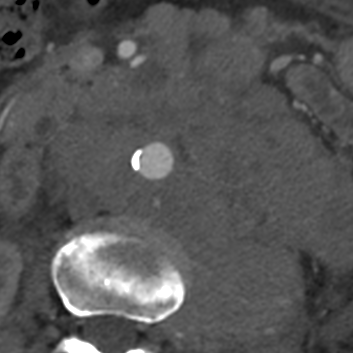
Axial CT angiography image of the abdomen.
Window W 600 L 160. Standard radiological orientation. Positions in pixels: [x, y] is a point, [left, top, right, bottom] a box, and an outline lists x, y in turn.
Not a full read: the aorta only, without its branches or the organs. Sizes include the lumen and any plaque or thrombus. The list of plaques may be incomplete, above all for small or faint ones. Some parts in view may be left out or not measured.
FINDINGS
Abdominal aorta outline [152, 144, 163, 144, 171, 154, 171, 168, 158, 178, 149, 178, 130, 165, 130, 156, 138, 146]: single lumen, without aneurysm or stenosis. Lumen: [155, 161], about 220 HU. Calcified plaque: [135, 161], on the right side.
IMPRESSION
No aneurysm, dissection or stenosis here. Atherosclerosis, with aortic wall calcification.